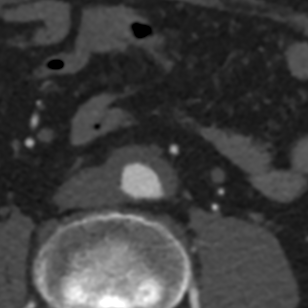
Transverse CT angiogram image through the abdomen.
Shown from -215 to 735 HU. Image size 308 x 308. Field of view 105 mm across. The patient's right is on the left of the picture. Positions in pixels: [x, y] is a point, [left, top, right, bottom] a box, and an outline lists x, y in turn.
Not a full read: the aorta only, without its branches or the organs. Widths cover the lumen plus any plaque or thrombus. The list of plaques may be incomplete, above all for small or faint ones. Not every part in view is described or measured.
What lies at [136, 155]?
Wall thickening in the abdominal aorta.
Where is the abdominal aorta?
[109, 144, 176, 196].
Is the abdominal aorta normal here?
Non-enhancing thickening of the wall that narrows the lumen.
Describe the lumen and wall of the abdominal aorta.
Contrast-filled lumen: outline [128, 164, 141, 164, 153, 170, 161, 184, 161, 195, 132, 196, 124, 192, 122, 172], along the posterior wall, taking 40% of the vessel's area, near 420 HU. Wall thickening: [136, 155].
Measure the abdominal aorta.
Measuring 25 by 18 mm.